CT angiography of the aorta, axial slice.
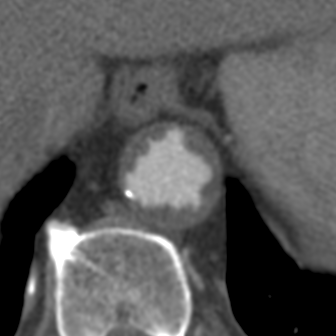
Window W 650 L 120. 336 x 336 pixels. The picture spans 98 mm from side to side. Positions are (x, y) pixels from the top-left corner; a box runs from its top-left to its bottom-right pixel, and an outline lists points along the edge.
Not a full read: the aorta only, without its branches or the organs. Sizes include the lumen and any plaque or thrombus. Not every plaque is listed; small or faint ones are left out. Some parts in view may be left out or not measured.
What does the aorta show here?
Aorta: (120, 122)-(218, 229)
- finding: no aneurysm, dissection or stenosis
- size: about 30 mm across
- patent lumen: outline (175, 130) (183, 136) (183, 147) (209, 168) (209, 177) (197, 191) (199, 203) (187, 201) (176, 208) (167, 201) (145, 204) (132, 199) (126, 188) (127, 175) (136, 169) (138, 159) (150, 152) (151, 142) (158, 142)
- non-calcified wall material: (139, 147), on the right anterior side; (165, 214), on the posterior side
- wall calcification: (128, 193), along the right wall